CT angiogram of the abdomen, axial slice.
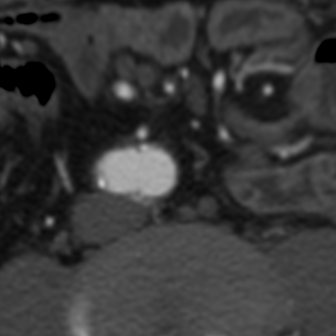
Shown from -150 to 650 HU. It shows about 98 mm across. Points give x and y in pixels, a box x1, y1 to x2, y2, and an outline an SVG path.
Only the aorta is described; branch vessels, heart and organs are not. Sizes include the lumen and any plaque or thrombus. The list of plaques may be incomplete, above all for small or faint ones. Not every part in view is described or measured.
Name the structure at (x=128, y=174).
Contrast-filled lumen of the abdominal aorta.
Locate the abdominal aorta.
Outline M120 149H160L173 164V182L152 199H133L126 192L106 188L100 182V164L107 154Z.
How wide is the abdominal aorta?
Short axis about 15 mm, close to where it divides.
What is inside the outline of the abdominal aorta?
Contrast-filled lumen: near 380 HU.
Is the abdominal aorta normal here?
Not aneurysmal, dissected or narrowed.